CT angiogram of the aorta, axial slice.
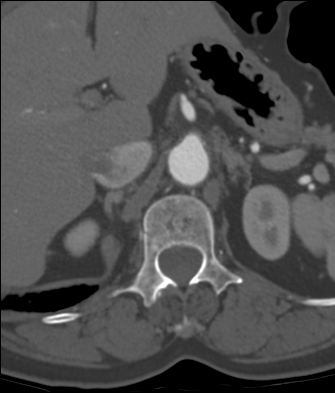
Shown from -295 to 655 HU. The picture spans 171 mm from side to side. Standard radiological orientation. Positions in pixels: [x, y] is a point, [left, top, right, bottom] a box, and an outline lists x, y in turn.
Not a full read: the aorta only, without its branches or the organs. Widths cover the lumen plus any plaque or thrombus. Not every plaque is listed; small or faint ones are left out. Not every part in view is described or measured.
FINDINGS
Aorta [168, 141, 209, 185]: single lumen, without aneurysm or stenosis, diameter about 22 mm. Lumen: near 410 HU.
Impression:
No aneurysm, dissection or stenosis here.